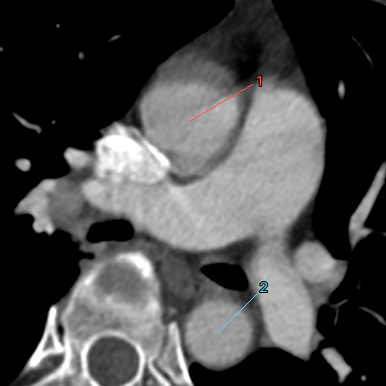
Axial CT angiogram image of the chest.
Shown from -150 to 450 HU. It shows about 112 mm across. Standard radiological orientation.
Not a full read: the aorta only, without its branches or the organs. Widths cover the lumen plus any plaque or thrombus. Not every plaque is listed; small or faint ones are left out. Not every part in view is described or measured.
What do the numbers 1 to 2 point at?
1. Lumen of the ascending aorta.
2. Lumen of the descending thoracic aorta.
No aneurysm, dissection or stenosis here.